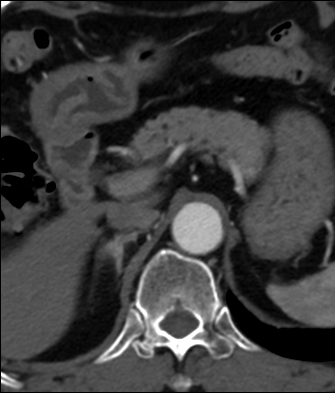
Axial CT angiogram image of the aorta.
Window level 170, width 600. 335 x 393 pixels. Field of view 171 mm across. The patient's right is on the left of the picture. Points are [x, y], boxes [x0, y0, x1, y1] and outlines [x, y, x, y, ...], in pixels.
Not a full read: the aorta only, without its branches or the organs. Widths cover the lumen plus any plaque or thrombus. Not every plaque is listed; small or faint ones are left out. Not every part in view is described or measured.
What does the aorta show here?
[{"segment": "aorta", "location": "[174, 204, 220, 252]", "finding": "no aneurysm, dissection or stenosis", "size": "measuring 26 by 24 mm"}]